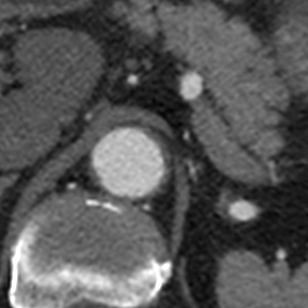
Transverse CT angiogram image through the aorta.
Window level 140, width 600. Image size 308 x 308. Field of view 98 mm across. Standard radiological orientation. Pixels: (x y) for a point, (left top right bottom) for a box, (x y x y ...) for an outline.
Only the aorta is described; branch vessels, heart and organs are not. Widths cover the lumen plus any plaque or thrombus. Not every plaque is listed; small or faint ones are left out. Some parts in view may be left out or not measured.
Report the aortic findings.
[{"segment": "aorta", "location": "outline (120 130 141 132 158 149 160 175 143 194 113 192 102 183 94 164 96 147 109 134)", "finding": "single lumen, without aneurysm or stenosis", "size": "about 21 mm across", "lumen": "about 270 HU"}]